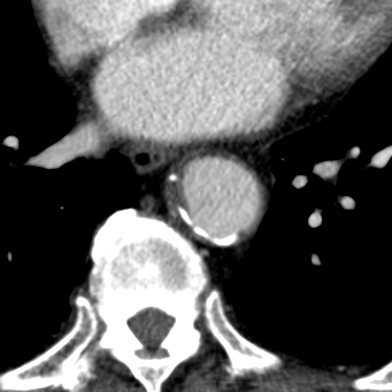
Transverse CT angiography image through the chest.
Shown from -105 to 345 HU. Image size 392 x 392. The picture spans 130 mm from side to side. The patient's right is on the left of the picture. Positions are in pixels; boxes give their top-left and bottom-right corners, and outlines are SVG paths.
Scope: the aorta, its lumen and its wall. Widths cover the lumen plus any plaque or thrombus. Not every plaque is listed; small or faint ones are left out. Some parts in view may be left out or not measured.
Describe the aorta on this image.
[{"segment": "descending thoracic aorta", "location": "x1=168 y1=156 x2=258 y2=245", "finding": "not aneurysmal, dissected or narrowed", "size": "diameter about 30 mm", "contrast-filled lumen": "(x=222, y=196)", "non-calcified plaque or thrombus": "outline M169 182L181 183L179 189L185 198L184 205H172Z, on the right side; (x=180, y=168), on the right anterior side", "wall calcification": "(x=172, y=177), along the right anterior wall; (x=184, y=214), along the right posterior wall; (x=226, y=241), along the posterior wall"}]